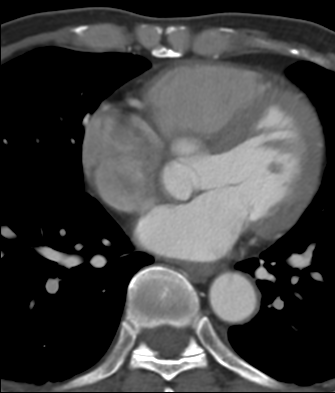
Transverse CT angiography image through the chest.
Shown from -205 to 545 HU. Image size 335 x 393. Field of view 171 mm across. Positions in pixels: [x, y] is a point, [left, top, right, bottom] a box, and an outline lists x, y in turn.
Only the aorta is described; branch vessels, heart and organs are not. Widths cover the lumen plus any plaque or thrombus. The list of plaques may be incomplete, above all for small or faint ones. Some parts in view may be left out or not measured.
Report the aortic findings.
Descending thoracic aorta [211, 274, 260, 320]: no aneurysm, dissection or stenosis, about 25 mm across. Lumen: about 300 HU. Non-calcified wall material: outline [248, 278, 260, 292, 260, 303, 257, 309, 254, 308, 255, 295], on the left side, near 60 HU.